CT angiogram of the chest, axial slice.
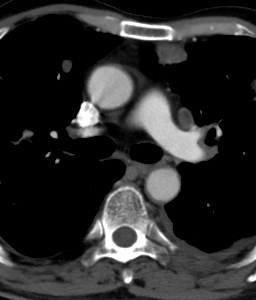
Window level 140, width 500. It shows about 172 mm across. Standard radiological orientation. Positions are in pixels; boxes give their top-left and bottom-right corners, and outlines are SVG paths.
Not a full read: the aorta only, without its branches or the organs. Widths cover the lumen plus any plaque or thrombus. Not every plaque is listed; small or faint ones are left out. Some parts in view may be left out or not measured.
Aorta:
Ascending aorta x1=89 y1=67 x2=130 y2=107: no aneurysm, dissection or stenosis, 28 x 27 mm. Patent lumen: near 220 HU.
Descending thoracic aorta x1=147 y1=170 x2=177 y2=200: no aneurysm, dissection or stenosis, diameter about 21 mm.
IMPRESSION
No aneurysm, dissection or stenosis here.